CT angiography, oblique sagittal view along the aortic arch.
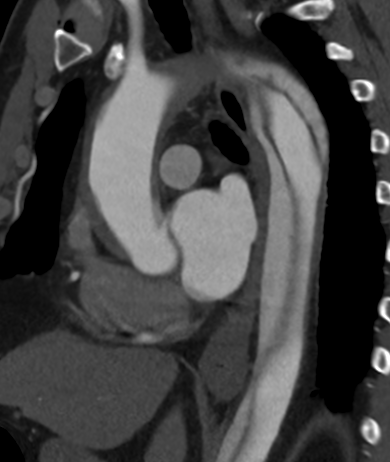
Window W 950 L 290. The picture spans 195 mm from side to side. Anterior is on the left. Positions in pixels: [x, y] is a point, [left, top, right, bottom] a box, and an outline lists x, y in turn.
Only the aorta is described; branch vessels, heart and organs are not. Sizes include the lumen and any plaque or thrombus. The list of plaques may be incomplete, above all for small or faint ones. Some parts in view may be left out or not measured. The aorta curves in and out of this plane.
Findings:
Aorta from the arch to the diaphragm outline [221, 50, 263, 57, 285, 67, 287, 75, 312, 98, 326, 133, 320, 184, 326, 196, 324, 219, 318, 252, 312, 252, 309, 260, 298, 373, 263, 461, 216, 461, 256, 374, 271, 184, 267, 154, 251, 121, 250, 99, 256, 89, 226, 84, 240, 80, 213, 82]: dissected, with a true and a false lumen, greatest width here about 33 mm. True lumen: [307, 169], about 410 HU. False lumen: outline [252, 384, 260, 386, 255, 407, 249, 409, 248, 422, 243, 428, 243, 434, 232, 456, 226, 461, 216, 461, 223, 440, 234, 423, 241, 403]; outline [252, 116, 261, 117, 261, 129, 284, 180, 288, 186, 295, 179, 294, 191, 301, 198, 298, 202, 295, 192, 290, 192, 294, 266, 287, 280, 280, 328, 263, 354, 259, 353, 259, 322, 271, 174]; outline [229, 57, 238, 66, 251, 60, 273, 64, 298, 82, 312, 98, 321, 117, 326, 133, 326, 151, 322, 152, 313, 126, 306, 121, 297, 102, 273, 84, 270, 74, 266, 79, 258, 75, 249, 79, 235, 75, 226, 65]. Non-calcified wall material: [238, 60]; [266, 127]; [318, 227].
Summary:
Dissection of the aortic arch and descending aorta.